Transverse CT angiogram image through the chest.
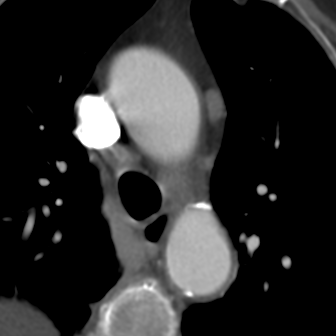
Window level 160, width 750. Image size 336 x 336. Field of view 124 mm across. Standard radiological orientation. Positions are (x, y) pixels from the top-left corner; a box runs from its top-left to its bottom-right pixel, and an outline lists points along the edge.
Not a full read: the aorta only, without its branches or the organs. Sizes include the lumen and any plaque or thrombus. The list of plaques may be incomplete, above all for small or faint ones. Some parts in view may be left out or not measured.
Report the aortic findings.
Ascending aorta (106, 49)-(199, 159): no aneurysm, dissection or stenosis, short axis about 30 mm (oblique cut).
Descending thoracic aorta (166, 202)-(236, 298): single lumen, without aneurysm or stenosis, about 25 mm wide, cut at a slant. Non-calcified wall material: (230, 278), on the left posterior side, about 90 HU. Wall calcification: (189, 293), along the posterior wall; (200, 205), along the anterior wall.